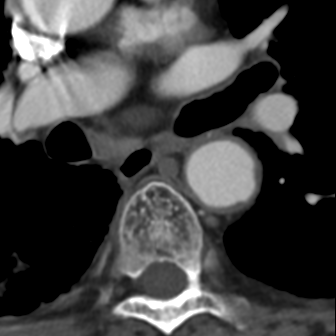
Axial CT angiography image of the chest.
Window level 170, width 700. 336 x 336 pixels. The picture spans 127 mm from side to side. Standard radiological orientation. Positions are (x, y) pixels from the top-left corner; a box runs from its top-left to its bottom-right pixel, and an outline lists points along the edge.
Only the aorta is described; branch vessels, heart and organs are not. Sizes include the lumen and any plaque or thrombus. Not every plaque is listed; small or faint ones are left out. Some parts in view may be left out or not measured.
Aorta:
Descending aorta (181, 132)-(260, 211): single lumen, without aneurysm or stenosis, about 30 mm across. Contrast-filled lumen: (221, 173), about 300 HU. Non-calcified wall material: (219, 136), around most of the circumference.
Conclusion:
No aneurysm, dissection or stenosis here. Non-calcified plaque or thrombus.